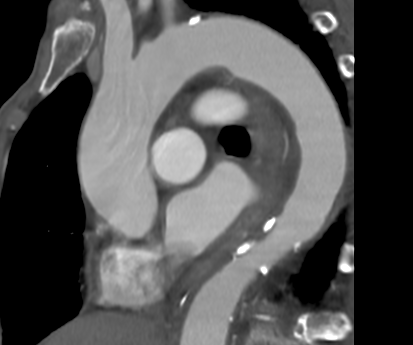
CT angiogram, oblique sagittal view along the aortic arch.
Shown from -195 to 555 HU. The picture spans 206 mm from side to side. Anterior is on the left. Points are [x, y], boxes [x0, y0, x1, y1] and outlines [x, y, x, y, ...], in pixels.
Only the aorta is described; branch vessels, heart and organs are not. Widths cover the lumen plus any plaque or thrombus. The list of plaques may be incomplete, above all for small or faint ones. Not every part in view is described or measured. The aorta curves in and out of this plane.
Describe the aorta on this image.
Aorta from the ascending part to the diaphragm [79, 15, 349, 344]: not aneurysmal, dissected or narrowed, greatest width here about 34 mm. Non-calcified plaque or thrombus: [227, 341]; [262, 236]; outline [279, 101, 294, 119, 301, 148, 301, 166, 297, 183, 287, 200, 285, 198, 289, 183, 295, 171, 295, 145, 291, 139, 291, 126, 284, 124, 279, 117]. Calcified plaque: [193, 21]; [241, 250]; [264, 270]; [269, 224].